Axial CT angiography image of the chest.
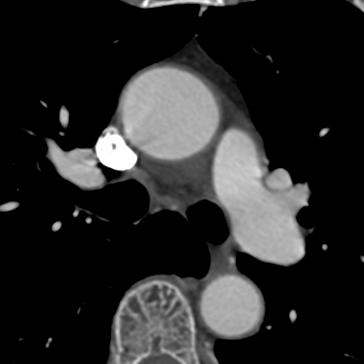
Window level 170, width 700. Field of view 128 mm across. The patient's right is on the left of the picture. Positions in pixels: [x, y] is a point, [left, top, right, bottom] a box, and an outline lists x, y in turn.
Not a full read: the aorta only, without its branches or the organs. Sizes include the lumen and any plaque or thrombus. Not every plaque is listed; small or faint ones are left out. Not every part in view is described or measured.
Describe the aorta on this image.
Ascending aorta outline [164, 65, 179, 67, 199, 77, 218, 98, 220, 106, 220, 121, 214, 139, 204, 150, 183, 160, 158, 160, 147, 156, 125, 138, 118, 120, 120, 98, 125, 87, 139, 73]: slightly wide (borderline), with no dissection or stenosis, measuring 36 by 33 mm.
Descending aorta outline [218, 273, 236, 273, 248, 279, 262, 299, 260, 322, 239, 337, 215, 333, 200, 314, 202, 291]: no aneurysm, dissection or stenosis, measuring 23 by 22 mm. Contrast-filled lumen: about 290 HU.